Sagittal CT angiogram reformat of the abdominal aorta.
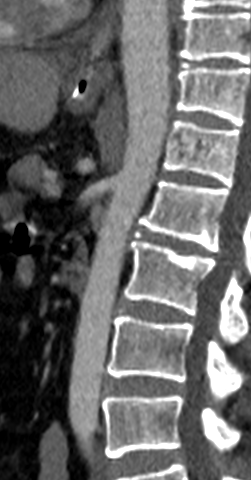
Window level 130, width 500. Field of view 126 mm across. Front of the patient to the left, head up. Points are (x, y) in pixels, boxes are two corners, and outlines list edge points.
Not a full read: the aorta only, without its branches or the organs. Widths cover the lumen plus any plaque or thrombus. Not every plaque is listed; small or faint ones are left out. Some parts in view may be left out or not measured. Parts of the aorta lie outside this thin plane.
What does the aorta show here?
Aorta from the descending thoracic part to the abdominal part outline (123, 0) (168, 0) (169, 129) (162, 141) (157, 168) (136, 223) (127, 231) (126, 242) (130, 244) (124, 249) (115, 288) (96, 425) (72, 425) (69, 391) (82, 294) (100, 239) (102, 214) (112, 202) (113, 193) (104, 189) (105, 181) (123, 168) (129, 135) (120, 39): not aneurysmal, dissected or narrowed, greatest width here about 23 mm.